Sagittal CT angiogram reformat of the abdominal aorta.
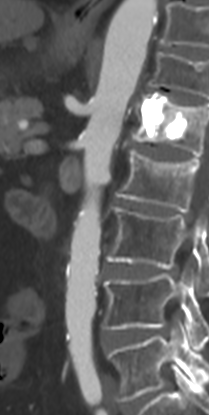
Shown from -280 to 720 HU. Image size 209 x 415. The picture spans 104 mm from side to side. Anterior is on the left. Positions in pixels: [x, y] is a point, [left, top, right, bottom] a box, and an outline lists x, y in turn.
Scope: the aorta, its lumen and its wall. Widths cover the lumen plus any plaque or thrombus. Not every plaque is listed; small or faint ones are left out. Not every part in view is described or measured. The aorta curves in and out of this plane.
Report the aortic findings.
Aorta from the descending thoracic part to the abdominal part: outline [127, 0, 156, 0, 159, 13, 144, 45, 143, 70, 137, 73, 123, 109, 114, 141, 116, 146, 112, 146, 109, 153, 109, 176, 106, 181, 89, 184, 86, 147, 82, 146, 78, 135, 91, 121, 89, 99, 100, 85, 110, 27]
- finding: single lumen, without aneurysm or stenosis
- size: up to about 20 mm wide on this picture
- calcified plaque: [81, 136]
Abdominal aorta: [65, 202, 100, 378]
- finding: not aneurysmal, dissected or narrowed
- size: up to about 14 mm wide on this picture
- calcified plaque: [68, 270]; [68, 337]